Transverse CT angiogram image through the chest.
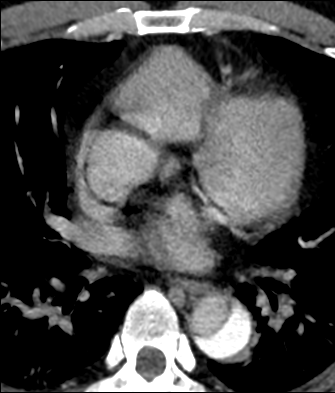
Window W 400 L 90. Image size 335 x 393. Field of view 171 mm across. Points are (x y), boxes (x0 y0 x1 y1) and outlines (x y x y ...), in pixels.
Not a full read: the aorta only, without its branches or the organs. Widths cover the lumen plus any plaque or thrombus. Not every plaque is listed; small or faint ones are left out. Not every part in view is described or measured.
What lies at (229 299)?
Non-calcified wall material in the descending thoracic aorta.
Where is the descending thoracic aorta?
(191 292 253 361).
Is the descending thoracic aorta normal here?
Dissection, with two lumens.
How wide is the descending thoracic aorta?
Diameter about 34 mm.
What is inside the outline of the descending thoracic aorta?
True lumen: (209 317), on the right anterior side, near 160 HU. False lumen: outline (236 302 248 313 251 323 248 342 230 357 210 357 198 346 195 338 202 334 214 333 228 320), along the left posterior wall, about 300 HU. Non-calcified wall material: outline (214 292 230 293 241 300 248 309 243 309 236 300 232 304 231 311 226 314 224 313 225 301 221 297 213 296), on the anterior side, near 60 HU.